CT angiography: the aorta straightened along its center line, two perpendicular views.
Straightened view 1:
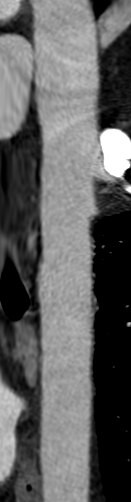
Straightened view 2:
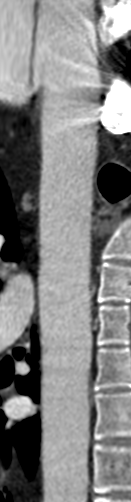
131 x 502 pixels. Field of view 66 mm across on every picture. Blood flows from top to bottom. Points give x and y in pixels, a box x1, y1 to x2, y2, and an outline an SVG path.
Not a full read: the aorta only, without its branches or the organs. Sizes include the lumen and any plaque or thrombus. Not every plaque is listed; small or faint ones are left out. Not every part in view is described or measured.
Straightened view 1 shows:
Aorta from the ascending part to the descending thoracic part x1=32 y1=0 x2=109 y2=501: not aneurysmal, dissected or narrowed, up to about 30 mm wide on this picture.
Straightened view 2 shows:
Aorta from the ascending part to the descending thoracic part x1=34 y1=0 x2=101 y2=501: no aneurysm, dissection or stenosis, greatest width here about 31 mm.
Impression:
No aneurysm, dissection or stenosis here.